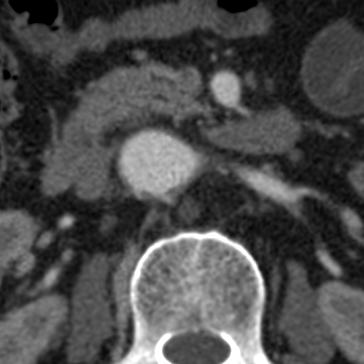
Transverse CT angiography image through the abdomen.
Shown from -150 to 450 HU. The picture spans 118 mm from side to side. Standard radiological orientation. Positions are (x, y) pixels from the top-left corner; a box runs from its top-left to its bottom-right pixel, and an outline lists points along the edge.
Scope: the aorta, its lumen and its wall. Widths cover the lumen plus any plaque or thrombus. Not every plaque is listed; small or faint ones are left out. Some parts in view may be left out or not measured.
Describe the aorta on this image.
Abdominal aorta (121, 132)-(191, 203): not aneurysmal, dissected or narrowed, 23 x 22 mm. Non-calcified plaque or thrombus: (147, 196), on the posterior side; (171, 193), on the left posterior side.